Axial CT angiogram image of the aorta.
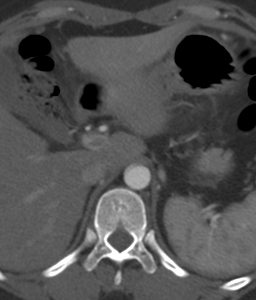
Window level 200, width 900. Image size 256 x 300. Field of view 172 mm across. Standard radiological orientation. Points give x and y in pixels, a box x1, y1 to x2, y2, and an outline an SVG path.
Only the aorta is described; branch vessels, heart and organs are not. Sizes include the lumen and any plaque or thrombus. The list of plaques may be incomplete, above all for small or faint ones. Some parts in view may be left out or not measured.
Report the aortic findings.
[{"segment": "aorta", "location": "x1=125 y1=164 x2=149 y2=188", "finding": "unremarkable", "size": "17 x 17 mm"}]